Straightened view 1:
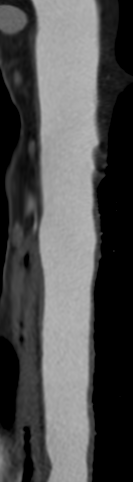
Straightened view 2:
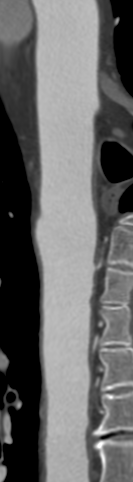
Straightened (curved planar) CT angiography reformats of the aorta in two planes at right angles.
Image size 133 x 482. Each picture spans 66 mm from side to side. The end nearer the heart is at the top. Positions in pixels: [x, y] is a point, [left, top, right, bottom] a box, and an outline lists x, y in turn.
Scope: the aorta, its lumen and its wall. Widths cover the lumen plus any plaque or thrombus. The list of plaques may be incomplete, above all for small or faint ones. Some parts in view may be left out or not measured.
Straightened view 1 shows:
Aorta from the ascending part to the descending thoracic part: outline [33, 0, 93, 0, 96, 14, 97, 61, 92, 119, 97, 140, 90, 151, 93, 169, 89, 177, 94, 246, 88, 293, 84, 394, 87, 419, 85, 481, 43, 481, 45, 462, 51, 456, 43, 366, 46, 285, 40, 249, 45, 209, 37, 62, 40, 25]
- finding: no aneurysm, dissection or stenosis
- size: up to about 30 mm wide on this picture
- non-calcified wall material: outline [49, 458, 53, 463, 51, 478, 50, 481, 43, 481, 47, 466, 45, 462]
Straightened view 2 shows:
Aorta from the ascending part to the descending thoracic part: outline [34, 0, 93, 0, 96, 8, 97, 105, 91, 116, 89, 168, 95, 242, 88, 296, 88, 385, 83, 430, 86, 481, 48, 481, 41, 475, 48, 457, 49, 396, 44, 359, 45, 273, 37, 240, 42, 215, 43, 169, 38, 111, 39, 19]
- finding: single lumen, without aneurysm or stenosis
- size: up to about 30 mm wide on this picture
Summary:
No aneurysm, dissection or stenosis here. Atherosclerosis, with non-calcified plaque or thrombus.